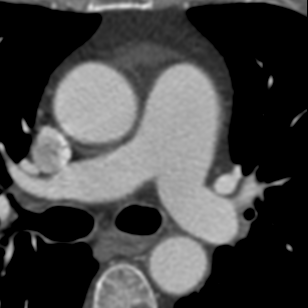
Transverse CT angiography image through the chest.
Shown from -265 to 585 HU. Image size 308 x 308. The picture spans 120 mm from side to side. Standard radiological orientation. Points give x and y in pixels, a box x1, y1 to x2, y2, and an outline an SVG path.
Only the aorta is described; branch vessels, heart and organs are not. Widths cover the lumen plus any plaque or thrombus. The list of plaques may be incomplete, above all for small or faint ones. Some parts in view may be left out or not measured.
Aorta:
Ascending aorta outline M84 65H102L110 69L131 90V120L120 135L106 140H87L70 135L61 126L56 114L58 89L73 71Z: no aneurysm, dissection or stenosis, diameter about 30 mm. Lumen: about 330 HU.
Descending aorta outline M172 238H186L194 242L204 256L201 275L183 291L166 289L152 275L154 252L159 245Z: single lumen, without aneurysm or stenosis, measuring 22 by 20 mm.
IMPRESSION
No aneurysm, dissection or stenosis here.